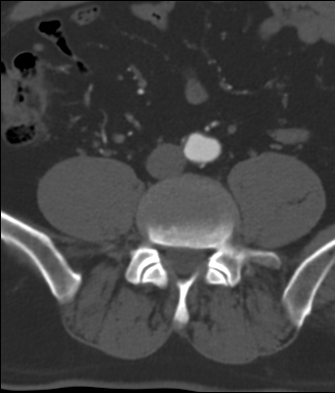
Transverse CT angiography image through the abdomen.
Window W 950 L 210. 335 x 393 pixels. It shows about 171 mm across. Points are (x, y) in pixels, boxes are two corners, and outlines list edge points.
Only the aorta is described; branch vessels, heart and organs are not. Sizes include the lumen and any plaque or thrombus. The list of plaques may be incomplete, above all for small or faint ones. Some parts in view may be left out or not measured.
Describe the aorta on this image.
Abdominal aorta: outline (193, 135) (201, 135) (214, 140) (218, 144) (218, 153) (209, 160) (190, 159) (185, 154) (185, 147)
- finding: single lumen, without aneurysm or stenosis
- size: short axis about 13 mm (oblique cut)
- patent lumen: near 400 HU